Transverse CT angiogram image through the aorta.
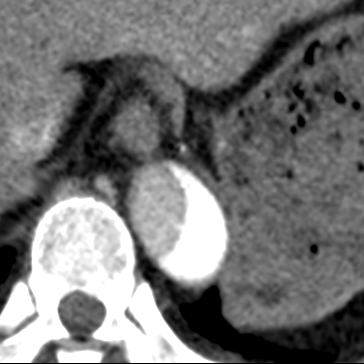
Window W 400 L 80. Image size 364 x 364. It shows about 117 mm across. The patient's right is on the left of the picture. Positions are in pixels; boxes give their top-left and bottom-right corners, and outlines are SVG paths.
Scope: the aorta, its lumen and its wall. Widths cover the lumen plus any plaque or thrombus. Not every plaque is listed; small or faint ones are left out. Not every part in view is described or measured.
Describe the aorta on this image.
Aorta outline M165 165L191 171L216 198L222 211L226 249L220 265L207 280L186 282L170 276L134 228V190L147 171Z: dissection, with two lumens, about 28 mm wide, cut at a slant. True lumen: outline M151 169L166 177V186L170 190L177 187L183 197L178 203L181 207L178 217L183 220L181 231L176 239L170 240L168 251L162 256L152 254L146 246L132 209L138 184Z, along the right anterior wall. False lumen: outline M170 165L189 171L199 179L216 198L224 217V257L214 273L201 282L176 280L159 265V260L175 245L184 225V190L173 180Z, along the left posterior wall, about 350 HU.